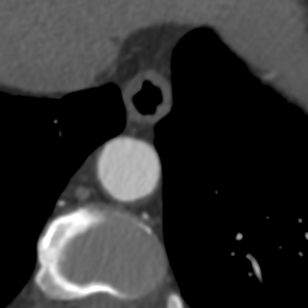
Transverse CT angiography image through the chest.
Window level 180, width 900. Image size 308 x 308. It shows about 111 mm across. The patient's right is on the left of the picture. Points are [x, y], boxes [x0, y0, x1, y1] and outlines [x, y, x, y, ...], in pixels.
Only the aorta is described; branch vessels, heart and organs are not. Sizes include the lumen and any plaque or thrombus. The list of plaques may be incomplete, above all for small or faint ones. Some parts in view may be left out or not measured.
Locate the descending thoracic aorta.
[97, 138, 158, 200].
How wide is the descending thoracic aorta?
About 22 mm across.
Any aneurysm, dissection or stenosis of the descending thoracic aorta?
Single lumen, without aneurysm or stenosis.
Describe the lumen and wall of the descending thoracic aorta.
Contrast-filled lumen: about 360 HU.